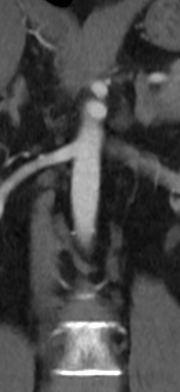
CT angiography of the abdomen, coronal view.
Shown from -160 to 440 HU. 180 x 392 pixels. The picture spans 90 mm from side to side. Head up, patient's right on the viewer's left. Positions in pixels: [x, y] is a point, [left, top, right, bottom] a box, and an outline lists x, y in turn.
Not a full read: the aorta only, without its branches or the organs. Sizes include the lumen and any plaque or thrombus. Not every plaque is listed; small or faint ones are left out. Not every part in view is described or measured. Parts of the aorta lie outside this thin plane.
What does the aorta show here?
Abdominal aorta: [72, 129, 102, 230]
- finding: unremarkable
- size: cut off-center by this plane